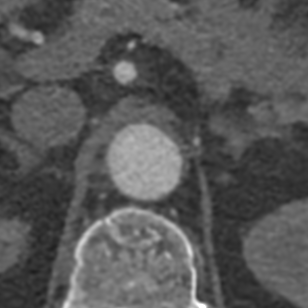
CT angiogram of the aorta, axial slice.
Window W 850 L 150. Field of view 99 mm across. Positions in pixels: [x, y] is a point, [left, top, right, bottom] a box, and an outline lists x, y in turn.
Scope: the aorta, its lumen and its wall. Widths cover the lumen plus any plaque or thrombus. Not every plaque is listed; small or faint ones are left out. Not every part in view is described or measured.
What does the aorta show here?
Aorta [109, 125, 179, 197]: no aneurysm, dissection or stenosis, 24 x 22 mm.